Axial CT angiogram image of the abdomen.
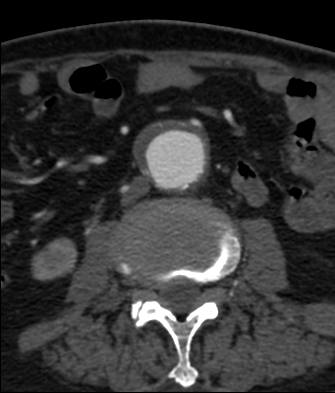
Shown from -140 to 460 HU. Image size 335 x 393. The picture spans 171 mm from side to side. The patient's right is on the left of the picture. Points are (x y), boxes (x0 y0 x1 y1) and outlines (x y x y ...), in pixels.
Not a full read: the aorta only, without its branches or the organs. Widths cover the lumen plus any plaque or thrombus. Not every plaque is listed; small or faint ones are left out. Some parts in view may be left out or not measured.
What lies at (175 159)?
Contrast-filled lumen of the abdominal aorta.
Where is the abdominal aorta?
(135 118 210 193).
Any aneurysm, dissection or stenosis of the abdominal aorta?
Aneurysm.
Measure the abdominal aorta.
41 x 35 mm.
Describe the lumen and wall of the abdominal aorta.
Contrast-filled lumen: outline (168 131 193 134 202 144 204 162 202 172 184 189 179 186 164 188 158 185 148 167 145 155 149 144 154 138). Non-calcified plaque or thrombus: (151 132), on the anterior side; (176 191), on the posterior side.